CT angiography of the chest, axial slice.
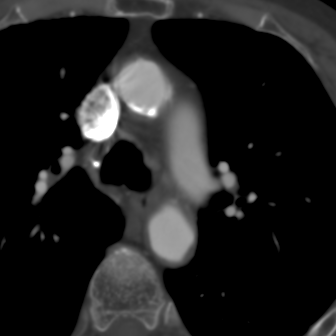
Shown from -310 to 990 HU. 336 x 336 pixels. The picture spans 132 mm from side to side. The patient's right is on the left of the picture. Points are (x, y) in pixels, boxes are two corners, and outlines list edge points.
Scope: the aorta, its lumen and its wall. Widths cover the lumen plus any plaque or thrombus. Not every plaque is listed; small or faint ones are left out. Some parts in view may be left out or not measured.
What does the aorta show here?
Ascending aorta (112, 58)-(173, 121): not aneurysmal, dissected or narrowed, short axis about 21 mm (oblique cut). Lumen: outline (145, 60) (154, 62) (171, 86) (164, 91) (163, 98) (168, 101) (160, 109) (157, 105) (150, 107) (149, 102) (126, 103) (112, 87) (114, 77) (124, 66) (135, 69). Wall calcification: (151, 112), along the posterior wall.
Descending aorta (145, 202)-(193, 264): not aneurysmal, dissected or narrowed, about 19 mm wide, cut at a slant. Lumen: (170, 234). Non-calcified wall material: (186, 211), on the left anterior side, near 120 HU.